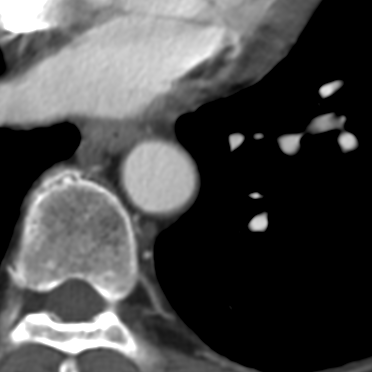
CT angiography of the chest, axial slice.
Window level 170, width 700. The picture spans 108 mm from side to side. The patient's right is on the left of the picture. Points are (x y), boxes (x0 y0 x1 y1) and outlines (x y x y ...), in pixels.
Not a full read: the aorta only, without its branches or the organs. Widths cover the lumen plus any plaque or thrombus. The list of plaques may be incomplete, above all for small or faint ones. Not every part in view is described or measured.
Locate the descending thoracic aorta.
Outline (139 142 172 144 189 161 193 189 181 205 165 212 147 212 130 198 123 184 123 165).
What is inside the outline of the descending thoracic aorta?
Contrast-filled lumen: near 330 HU.
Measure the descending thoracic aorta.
Measuring 22 by 20 mm.
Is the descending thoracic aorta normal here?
No aneurysm, dissection or stenosis.